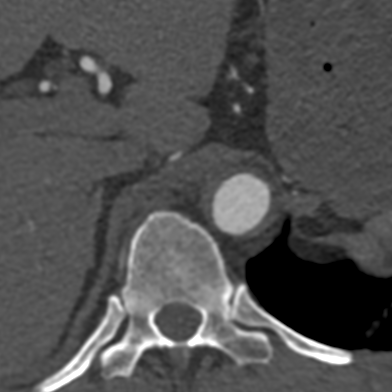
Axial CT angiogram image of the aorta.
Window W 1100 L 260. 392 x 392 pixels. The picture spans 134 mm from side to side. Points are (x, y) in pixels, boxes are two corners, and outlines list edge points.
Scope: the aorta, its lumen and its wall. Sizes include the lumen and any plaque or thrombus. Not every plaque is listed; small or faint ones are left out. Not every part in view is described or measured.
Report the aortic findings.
Aorta: (205, 164)-(276, 235)
- finding: non-enhancing wall thickening beside the lumen
- size: measuring 25 by 25 mm
- lumen: (240, 203), taking 65% of the vessel's area, about 440 HU
- wall thickening: (222, 175), on the anterior side, near 50 HU